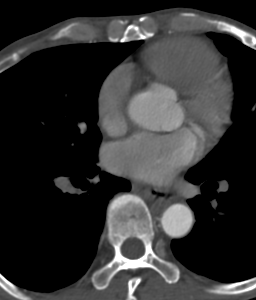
CT angiography of the chest, axial slice.
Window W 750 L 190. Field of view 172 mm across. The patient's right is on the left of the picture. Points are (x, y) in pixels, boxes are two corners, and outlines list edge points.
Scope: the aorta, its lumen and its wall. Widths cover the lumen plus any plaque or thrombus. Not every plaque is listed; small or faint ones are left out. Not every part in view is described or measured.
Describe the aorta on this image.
[{"segment": "descending aorta", "location": "outline (176, 204) (183, 205) (190, 211) (191, 223) (183, 234) (172, 236) (164, 230) (161, 218) (169, 207)", "finding": "not aneurysmal, dissected or narrowed", "size": "diameter about 21 mm"}]